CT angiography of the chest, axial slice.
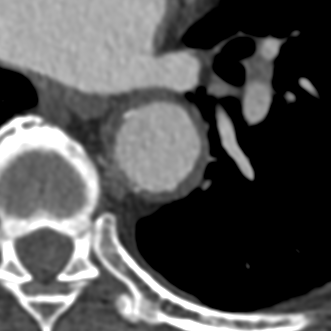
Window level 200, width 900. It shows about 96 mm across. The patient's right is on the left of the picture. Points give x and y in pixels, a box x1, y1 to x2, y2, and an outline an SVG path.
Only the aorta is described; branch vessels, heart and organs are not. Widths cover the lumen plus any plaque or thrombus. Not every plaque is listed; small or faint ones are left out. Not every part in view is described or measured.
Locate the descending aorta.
x1=104 y1=93 x2=209 y2=197.
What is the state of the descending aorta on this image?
Not aneurysmal, dissected or narrowed.
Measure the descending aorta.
Diameter about 30 mm.
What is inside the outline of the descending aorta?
Lumen: outline M153 102L181 106L200 139L193 167L171 191H149L130 179L114 158L116 134L125 119L140 106Z, about 310 HU. Non-calcified wall material: outline M118 110L122 111L123 122L115 134L113 158L128 178L125 183L114 174L104 153V135Z, on the right side; outline M146 93H165L178 101L132 105L135 97Z, on the anterior side; outline M189 107L200 116L207 130L209 156L200 176L188 188L178 191V183L187 177L201 151V139L187 114Z, on the left side.